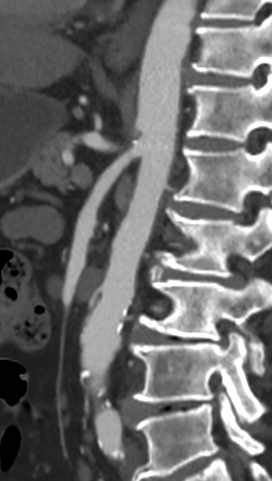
CT angiogram of the abdomen, sagittal view.
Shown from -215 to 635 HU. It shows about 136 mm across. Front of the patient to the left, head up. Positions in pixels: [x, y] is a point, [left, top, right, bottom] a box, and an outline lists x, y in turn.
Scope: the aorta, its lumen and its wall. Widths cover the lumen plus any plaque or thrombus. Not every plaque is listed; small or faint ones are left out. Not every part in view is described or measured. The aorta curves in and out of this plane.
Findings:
Aorta from the descending thoracic part to the abdominal part outline [165, 0, 196, 0, 180, 74, 174, 159, 139, 258, 120, 347, 103, 378, 106, 393, 96, 400, 89, 381, 80, 380, 77, 341, 90, 325, 84, 318, 100, 296, 112, 241, 136, 187, 141, 158, 129, 144, 135, 139, 139, 73]: not aneurysmal, dissected or narrowed, up to about 22 mm wide on this picture. Calcified plaque: [85, 373]; [119, 327]; [124, 312].
Conclusion:
No aneurysm, dissection or stenosis here. Atherosclerosis, with aortic wall calcification.